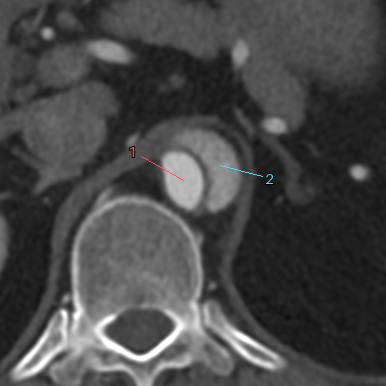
CT angiography of the aorta, axial slice.
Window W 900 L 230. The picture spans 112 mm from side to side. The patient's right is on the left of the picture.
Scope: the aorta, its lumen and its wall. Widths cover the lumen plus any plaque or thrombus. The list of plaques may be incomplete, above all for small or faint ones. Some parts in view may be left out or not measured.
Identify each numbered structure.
1. True lumen of the aorta.
2. False lumen of the aorta.
Dissection of the aorta.